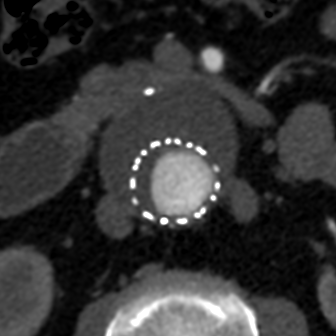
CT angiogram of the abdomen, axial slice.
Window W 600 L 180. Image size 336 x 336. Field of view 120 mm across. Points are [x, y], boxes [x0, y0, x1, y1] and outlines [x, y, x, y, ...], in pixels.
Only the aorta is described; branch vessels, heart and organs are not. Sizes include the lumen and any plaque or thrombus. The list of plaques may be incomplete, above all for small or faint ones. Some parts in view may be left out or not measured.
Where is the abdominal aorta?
[104, 76, 236, 220].
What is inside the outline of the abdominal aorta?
Patent lumen: outline [180, 147, 192, 148, 206, 163, 211, 172, 212, 186, 206, 199, 198, 200, 200, 206, 196, 210, 191, 208, 188, 214, 168, 215, 154, 195, 154, 165, 166, 149], on the posterior side. Non-calcified wall material: [184, 108], near 20 HU. Bright stent struts ring the lumen.
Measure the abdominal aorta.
Measuring 53 by 48 mm.
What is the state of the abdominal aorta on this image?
Aneurysmal dilatation.